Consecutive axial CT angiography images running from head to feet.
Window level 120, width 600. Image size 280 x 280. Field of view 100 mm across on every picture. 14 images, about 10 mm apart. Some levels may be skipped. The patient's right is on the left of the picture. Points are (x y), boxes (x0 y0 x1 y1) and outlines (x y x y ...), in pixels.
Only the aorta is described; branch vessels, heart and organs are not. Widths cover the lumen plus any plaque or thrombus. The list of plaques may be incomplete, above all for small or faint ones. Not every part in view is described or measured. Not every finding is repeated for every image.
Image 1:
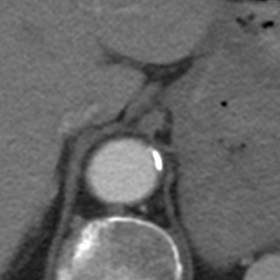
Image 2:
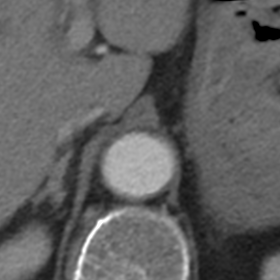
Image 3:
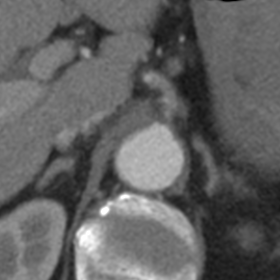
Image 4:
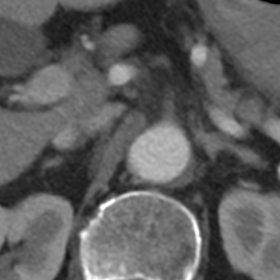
Image 4. Abdominal aorta (130 124 189 181): single lumen, without aneurysm or stenosis, about 21 mm across.
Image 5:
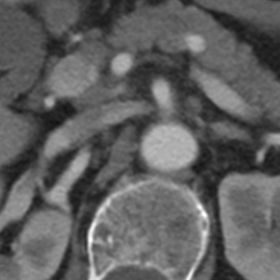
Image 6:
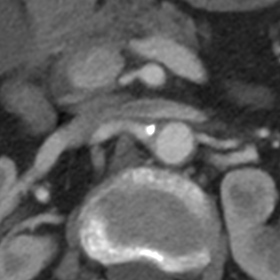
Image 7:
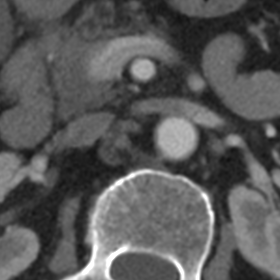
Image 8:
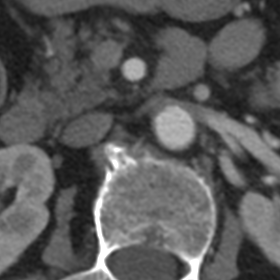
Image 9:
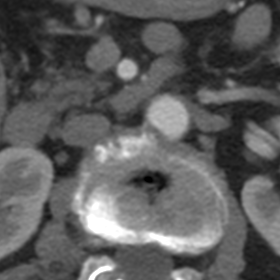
Image 5. Abdominal aorta (143 124 196 170): single lumen, without aneurysm or stenosis, measuring 20 by 17 mm.
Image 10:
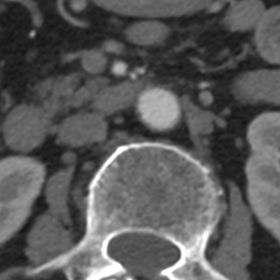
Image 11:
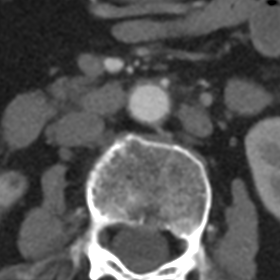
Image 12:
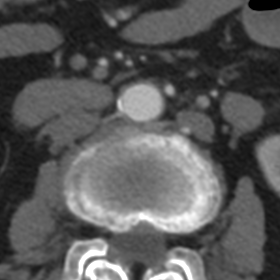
Image 12. Abdominal aorta (118 85 161 121): no aneurysm, dissection or stenosis, 16 x 13 mm.
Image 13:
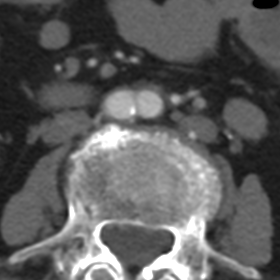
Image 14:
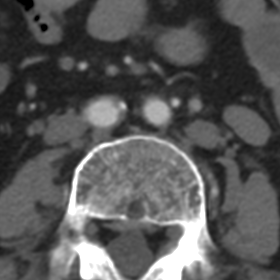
Image 13. Abdominal aorta (105 90 161 119): no aneurysm, dissection or stenosis, at or near the bifurcation, short axis about 10 mm. Wall calcification: (132 111).
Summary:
No aneurysm, dissection or stenosis on these images. Atherosclerosis, with calcified and non-calcified wall material.